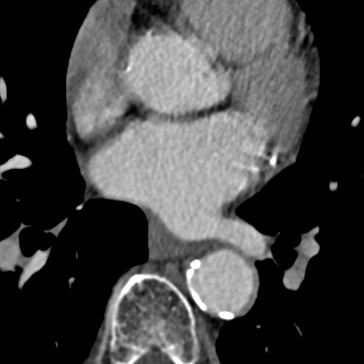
Axial CT angiogram image of the chest.
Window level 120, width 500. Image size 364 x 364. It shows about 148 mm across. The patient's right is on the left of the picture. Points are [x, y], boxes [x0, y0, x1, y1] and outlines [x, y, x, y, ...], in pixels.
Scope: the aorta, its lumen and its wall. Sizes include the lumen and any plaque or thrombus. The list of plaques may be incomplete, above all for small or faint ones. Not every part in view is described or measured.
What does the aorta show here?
Proximal ascending aorta: outline [166, 33, 191, 38, 205, 53, 208, 65, 226, 76, 228, 89, 219, 100, 183, 113, 166, 113, 155, 110, 127, 87, 122, 80, 122, 73, 127, 68, 130, 51, 146, 35]
- finding: single lumen, without aneurysm or stenosis
- size: about 31 mm wide, cut at a slant
Descending thoracic aorta: outline [209, 246, 220, 246, 233, 251, 256, 271, 256, 299, 239, 316, 217, 317, 208, 314, 188, 293, 188, 261]
- finding: single lumen, without aneurysm or stenosis
- size: diameter about 29 mm
- patent lumen: outline [222, 250, 236, 254, 251, 269, 253, 290, 248, 295, 248, 300, 234, 311, 218, 309, 212, 312, 211, 304, 206, 304, 199, 294, 201, 289, 194, 287, 193, 275, 202, 271, 203, 265, 211, 259, 211, 254]
- non-calcified wall material: [206, 250], on the right anterior side, about 20 HU
- wall calcification: [195, 264], along the right wall; [226, 315], along the left posterior wall